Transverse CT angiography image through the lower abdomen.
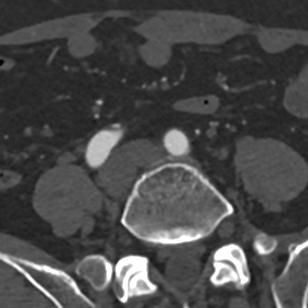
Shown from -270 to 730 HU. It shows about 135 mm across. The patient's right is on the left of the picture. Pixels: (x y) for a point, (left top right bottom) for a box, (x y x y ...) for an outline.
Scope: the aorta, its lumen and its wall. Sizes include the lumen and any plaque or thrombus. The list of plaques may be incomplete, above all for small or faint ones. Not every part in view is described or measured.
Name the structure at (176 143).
Patent lumen of the left iliac artery.
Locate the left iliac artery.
(176 143).
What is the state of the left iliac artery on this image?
No dissection or stenosis seen.